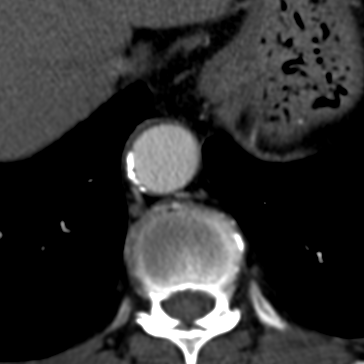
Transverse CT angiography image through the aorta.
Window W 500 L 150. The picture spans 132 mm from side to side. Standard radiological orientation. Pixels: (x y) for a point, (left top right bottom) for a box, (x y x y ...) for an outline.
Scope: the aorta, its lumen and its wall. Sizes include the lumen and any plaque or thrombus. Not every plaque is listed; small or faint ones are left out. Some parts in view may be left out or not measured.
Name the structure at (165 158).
Lumen of the aorta.
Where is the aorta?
(126 127 196 190).
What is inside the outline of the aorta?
Lumen: near 220 HU. Wall calcification: (130 163), on the right side; (142 189), on the right posterior side.
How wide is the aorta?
Measuring 26 by 23 mm.
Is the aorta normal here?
Single lumen, without aneurysm or stenosis.